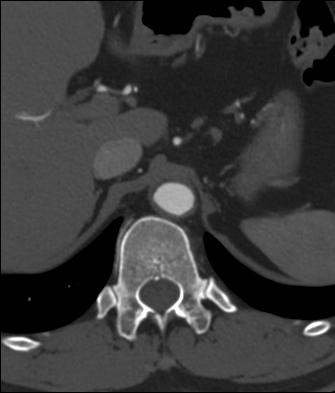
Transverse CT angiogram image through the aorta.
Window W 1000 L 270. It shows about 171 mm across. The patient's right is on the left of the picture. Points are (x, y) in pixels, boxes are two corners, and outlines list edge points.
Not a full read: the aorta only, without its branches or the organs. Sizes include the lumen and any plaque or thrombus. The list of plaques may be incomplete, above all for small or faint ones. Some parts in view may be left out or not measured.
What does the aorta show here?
Aorta (153, 182)-(193, 214): single lumen, without aneurysm or stenosis, short axis about 16 mm (oblique cut).